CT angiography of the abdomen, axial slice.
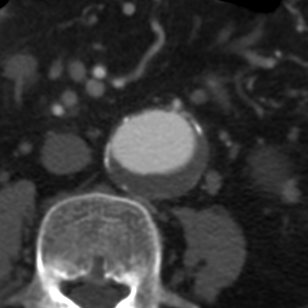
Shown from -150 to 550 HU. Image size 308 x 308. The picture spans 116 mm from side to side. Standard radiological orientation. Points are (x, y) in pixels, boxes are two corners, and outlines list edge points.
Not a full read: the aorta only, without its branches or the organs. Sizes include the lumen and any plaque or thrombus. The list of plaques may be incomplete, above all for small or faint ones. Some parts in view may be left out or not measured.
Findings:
Abdominal aorta (105, 112)-(207, 198): aneurysm, about 33 mm wide, cut at a slant. Patent lumen: outline (149, 112) (178, 114) (188, 123) (192, 148) (182, 164) (164, 171) (142, 173) (125, 166) (114, 155) (114, 150) (107, 147) (125, 121) (134, 122) (140, 114), along the anterior wall. Non-calcified wall material: outline (194, 134) (205, 141) (207, 165) (203, 175) (196, 171) (187, 181) (189, 189) (174, 196) (131, 194) (106, 170) (105, 166) (112, 164) (110, 150) (135, 172) (174, 169) (190, 157), on the posterior side.
Conclusion:
Aneurysm of the abdominal aorta. Non-calcified plaque or thrombus.